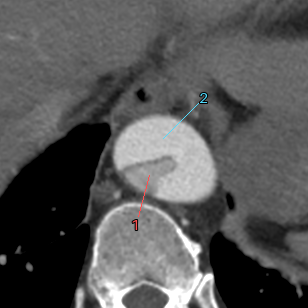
Transverse CT angiogram image through the aorta.
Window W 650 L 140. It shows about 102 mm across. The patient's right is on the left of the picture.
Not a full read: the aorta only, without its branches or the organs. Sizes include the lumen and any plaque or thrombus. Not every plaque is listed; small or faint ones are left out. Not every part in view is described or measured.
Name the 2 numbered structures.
1. True lumen of the aorta.
2. False lumen of the aorta.
Dissection of the aorta.